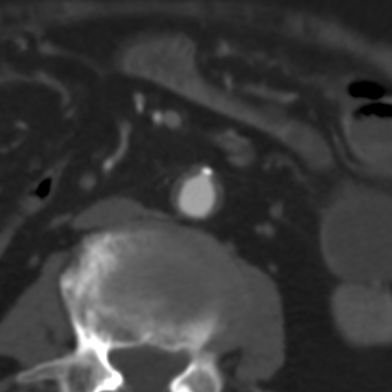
Axial CT angiography image of the abdomen.
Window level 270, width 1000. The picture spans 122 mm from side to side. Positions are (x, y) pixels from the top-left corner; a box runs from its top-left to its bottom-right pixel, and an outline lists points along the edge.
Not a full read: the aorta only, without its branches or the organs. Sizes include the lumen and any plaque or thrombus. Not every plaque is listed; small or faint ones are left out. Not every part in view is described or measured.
Findings:
Abdominal aorta (172, 168)-(223, 216): single lumen, without aneurysm or stenosis, 16 x 15 mm. Contrast-filled lumen: (197, 197). Non-calcified plaque or thrombus: outline (191, 168) (200, 171) (186, 179) (179, 195) (173, 197) (174, 183), along the right anterior wall; (219, 192), along the left wall.
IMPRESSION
No aneurysm, dissection or stenosis here. Atherosclerosis, with non-calcified plaque or thrombus.